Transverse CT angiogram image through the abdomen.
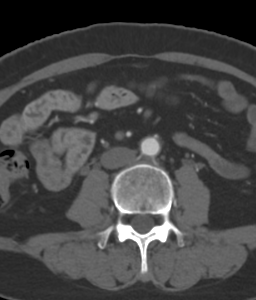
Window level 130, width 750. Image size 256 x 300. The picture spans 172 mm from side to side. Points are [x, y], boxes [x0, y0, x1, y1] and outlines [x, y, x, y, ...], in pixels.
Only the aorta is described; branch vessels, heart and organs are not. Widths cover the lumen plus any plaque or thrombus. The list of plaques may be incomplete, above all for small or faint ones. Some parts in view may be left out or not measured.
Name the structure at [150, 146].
Contrast-filled lumen of the abdominal aorta.
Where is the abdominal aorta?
[141, 138, 158, 154].
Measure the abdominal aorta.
12 x 11 mm.
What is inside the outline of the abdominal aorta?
Contrast-filled lumen: about 300 HU.
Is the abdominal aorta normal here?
Unremarkable.